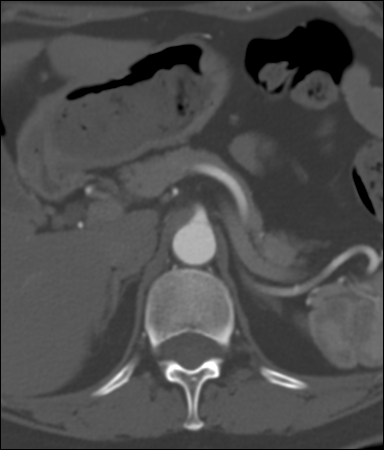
Axial CT angiography image of the aorta.
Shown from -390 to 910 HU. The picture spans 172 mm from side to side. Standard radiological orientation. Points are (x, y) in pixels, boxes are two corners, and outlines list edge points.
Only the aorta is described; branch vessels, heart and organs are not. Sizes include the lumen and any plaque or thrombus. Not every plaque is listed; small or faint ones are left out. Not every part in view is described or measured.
Aorta:
Aorta (173, 218)-(215, 264): no aneurysm, dissection or stenosis, 21 x 19 mm. Patent lumen: about 510 HU.
Conclusion:
No aneurysm, dissection or stenosis here.